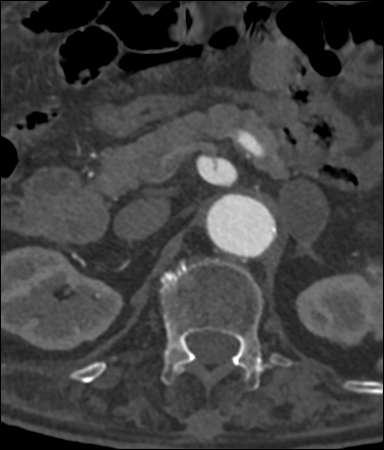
CT angiogram of the abdomen, axial slice.
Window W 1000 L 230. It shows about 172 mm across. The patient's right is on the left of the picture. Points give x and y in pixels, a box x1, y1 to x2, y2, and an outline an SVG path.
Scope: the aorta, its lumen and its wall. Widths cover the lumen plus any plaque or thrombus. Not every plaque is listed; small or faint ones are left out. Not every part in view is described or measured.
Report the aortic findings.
Abdominal aorta: x1=207 y1=194 x2=276 y2=257
- finding: dilated
- size: about 30 mm across